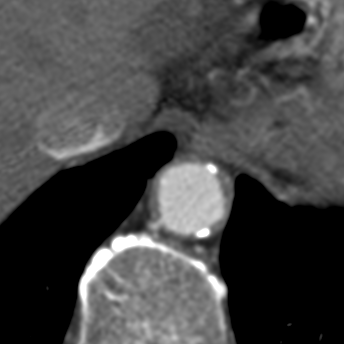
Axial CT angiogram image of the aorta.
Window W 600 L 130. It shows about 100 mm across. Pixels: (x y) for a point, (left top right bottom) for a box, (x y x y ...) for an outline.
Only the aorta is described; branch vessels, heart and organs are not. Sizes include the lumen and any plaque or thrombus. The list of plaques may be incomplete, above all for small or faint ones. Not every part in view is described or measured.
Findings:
Aorta (152 158 231 237): not aneurysmal, dissected or narrowed, about 24 mm across. Lumen: outline (186 163 199 165 207 174 215 175 224 211 210 226 177 233 159 222 158 189 163 174), near 270 HU. Non-calcified plaque or thrombus: (156 205), on the right side; (225 189), on the left side. Calcified plaque: (204 232), along the posterior wall; (212 169), on the left anterior side.
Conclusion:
No aneurysm, dissection or stenosis here. Atherosclerosis, with calcified and non-calcified wall material.